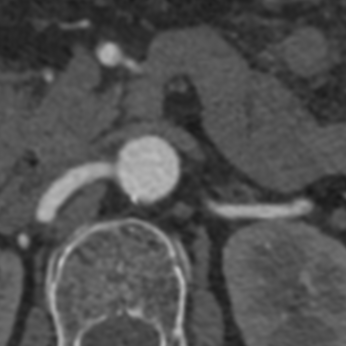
CT angiogram of the abdomen, axial slice.
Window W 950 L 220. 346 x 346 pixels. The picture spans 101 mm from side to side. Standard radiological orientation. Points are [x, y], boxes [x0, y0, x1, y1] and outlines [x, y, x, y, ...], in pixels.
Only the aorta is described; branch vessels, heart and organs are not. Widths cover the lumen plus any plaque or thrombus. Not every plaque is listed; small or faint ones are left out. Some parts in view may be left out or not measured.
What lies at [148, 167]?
Lumen of the abdominal aorta.
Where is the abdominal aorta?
[115, 137, 178, 200].
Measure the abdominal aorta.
About 18 mm across.
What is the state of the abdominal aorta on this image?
Single lumen, without aneurysm or stenosis.
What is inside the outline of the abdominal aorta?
Lumen: near 380 HU.